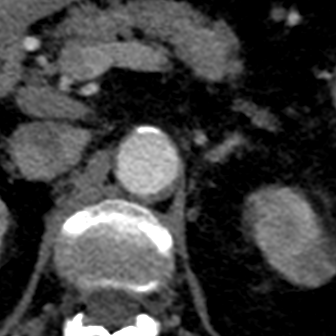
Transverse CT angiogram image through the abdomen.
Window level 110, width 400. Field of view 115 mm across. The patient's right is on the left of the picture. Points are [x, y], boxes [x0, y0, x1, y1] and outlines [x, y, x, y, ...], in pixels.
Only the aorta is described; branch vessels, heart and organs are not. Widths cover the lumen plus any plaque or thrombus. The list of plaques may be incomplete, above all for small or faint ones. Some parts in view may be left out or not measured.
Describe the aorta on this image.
Abdominal aorta [117, 127, 180, 201]: single lumen, without aneurysm or stenosis, 25 x 21 mm. Non-calcified plaque or thrombus: outline [174, 178, 178, 179, 178, 185, 168, 197, 158, 201, 148, 199, 149, 194, 156, 194], on the left posterior side, about 60 HU. Wall calcification: [141, 130], along the anterior wall.